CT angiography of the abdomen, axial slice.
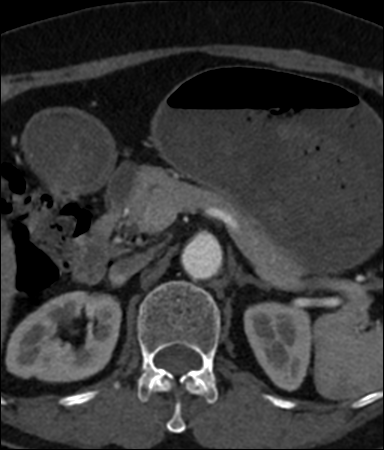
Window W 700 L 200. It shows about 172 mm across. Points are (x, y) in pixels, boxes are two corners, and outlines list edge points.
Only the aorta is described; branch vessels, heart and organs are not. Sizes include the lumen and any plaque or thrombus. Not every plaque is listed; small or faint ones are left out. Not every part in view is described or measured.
FINDINGS
Abdominal aorta (182, 237)-(221, 278): not aneurysmal, dissected or narrowed, diameter about 18 mm. Lumen: near 310 HU.
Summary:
No aneurysm, dissection or stenosis here.